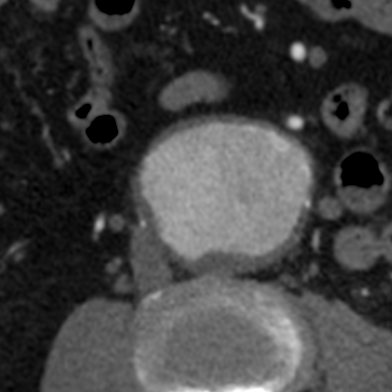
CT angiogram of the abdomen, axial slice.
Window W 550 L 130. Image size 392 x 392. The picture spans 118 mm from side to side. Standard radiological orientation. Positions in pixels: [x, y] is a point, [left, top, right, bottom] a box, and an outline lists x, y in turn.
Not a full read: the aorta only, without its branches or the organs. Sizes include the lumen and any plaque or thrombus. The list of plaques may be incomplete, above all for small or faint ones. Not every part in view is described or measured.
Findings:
Abdominal aorta [143, 123, 310, 267]: aneurysmal, about 44 mm wide, cut at a slant. Contrast-filled lumen: near 180 HU. Non-calcified plaque or thrombus: [154, 222], on the right side; outline [209, 250, 231, 250, 251, 257, 258, 254, 260, 258, 240, 267, 200, 265, 196, 259], on the posterior side; [297, 228], on the left posterior side.
Summary:
Aneurysm of the abdominal aorta. Non-calcified plaque or thrombus.